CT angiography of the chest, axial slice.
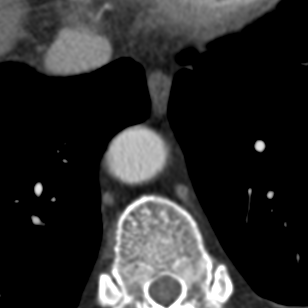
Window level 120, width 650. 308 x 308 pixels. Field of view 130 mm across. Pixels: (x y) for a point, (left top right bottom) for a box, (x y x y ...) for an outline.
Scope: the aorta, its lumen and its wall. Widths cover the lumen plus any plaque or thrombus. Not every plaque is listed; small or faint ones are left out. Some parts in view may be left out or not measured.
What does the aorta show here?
Descending thoracic aorta (105 129 169 183): no aneurysm, dissection or stenosis, 28 x 23 mm. Lumen: about 270 HU.